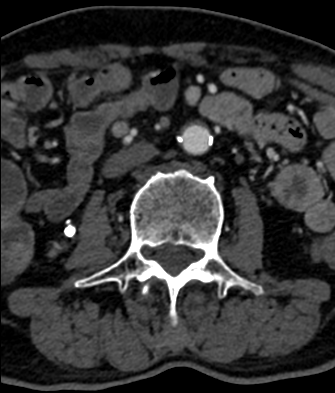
CT angiography of the abdomen, axial slice.
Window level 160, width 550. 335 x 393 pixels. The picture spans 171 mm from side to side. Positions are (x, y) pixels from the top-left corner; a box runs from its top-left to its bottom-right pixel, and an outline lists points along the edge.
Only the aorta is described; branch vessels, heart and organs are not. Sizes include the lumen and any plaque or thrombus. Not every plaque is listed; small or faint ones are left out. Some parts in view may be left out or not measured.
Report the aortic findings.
Abdominal aorta outline (190, 127) (201, 127) (205, 130) (211, 136) (210, 146) (202, 151) (188, 150) (181, 142) (181, 136): not aneurysmal, dissected or narrowed, measuring 16 by 13 mm. Calcified plaque: (181, 139), on the right side; (210, 142), on the left side.